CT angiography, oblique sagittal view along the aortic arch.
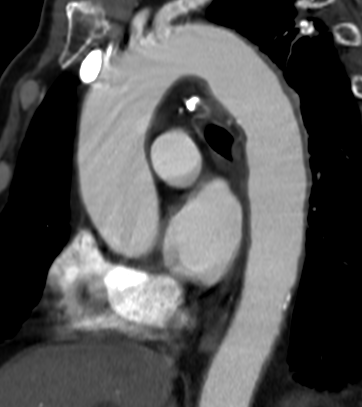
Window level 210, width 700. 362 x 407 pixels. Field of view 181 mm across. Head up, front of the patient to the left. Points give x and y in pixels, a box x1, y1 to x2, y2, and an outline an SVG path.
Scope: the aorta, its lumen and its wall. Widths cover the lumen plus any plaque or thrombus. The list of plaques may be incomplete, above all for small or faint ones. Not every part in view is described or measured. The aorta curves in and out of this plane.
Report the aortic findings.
Aorta from the ascending part to the diaphragm: outline M178 26L227 28L255 46L279 71L276 82L298 96L295 110L306 131L298 136L304 196L291 297L281 308L246 406H201L245 297L253 242L245 128L205 77L183 72L156 101L143 133L155 207L92 215L80 181L83 112L104 53Z
- finding: mild dilatation in the descending part
- size: greatest width here about 34 mm
- non-calcified plaque or thrombus: (x=270, y=66); (x=293, y=99)